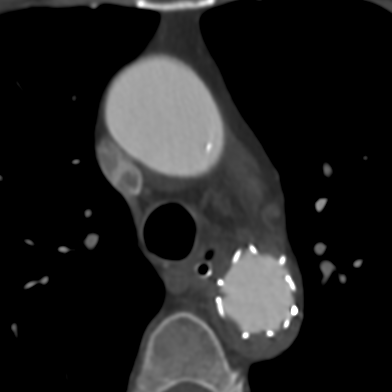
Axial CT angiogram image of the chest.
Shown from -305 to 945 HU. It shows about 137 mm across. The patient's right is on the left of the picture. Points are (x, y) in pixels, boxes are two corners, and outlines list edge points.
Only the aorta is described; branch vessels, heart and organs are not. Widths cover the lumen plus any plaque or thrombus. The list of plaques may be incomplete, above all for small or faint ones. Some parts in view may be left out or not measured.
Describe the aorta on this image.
Ascending aorta: outline (149, 55) (175, 57) (187, 65) (203, 81) (220, 111) (224, 148) (218, 161) (201, 175) (173, 177) (128, 160) (106, 127) (104, 106) (112, 82) (129, 65)
- finding: slightly wide (borderline), with no dissection or stenosis
- size: about 38 mm wide, cut at a slant
Descending thoracic aorta: outline (244, 253) (272, 255) (285, 268) (285, 282) (300, 304) (297, 333) (287, 345) (266, 355) (246, 355) (236, 351) (221, 336) (209, 312) (213, 284)
- finding: dissection
- size: 36 x 31 mm
- true lumen: outline (244, 253) (268, 253) (285, 268) (281, 276) (294, 303) (283, 305) (292, 317) (282, 319) (277, 332) (269, 326) (250, 334) (227, 315) (227, 295) (221, 295) (219, 288) (225, 286) (227, 270) (232, 265) (240, 267), on the anterior side, near 490 HU
- false lumen: outline (213, 284) (218, 285) (218, 294) (214, 297) (216, 311) (221, 316) (229, 316) (244, 339) (260, 333) (273, 337) (282, 328) (287, 329) (293, 317) (300, 318) (297, 333) (287, 345) (266, 355) (246, 355) (236, 351) (221, 336) (211, 318) (209, 294), along the posterior wall, near 60 HU
Bright stent struts ring the lumen.
The ascending aorta is spared here and on the rest of the scan: Stanford type B.